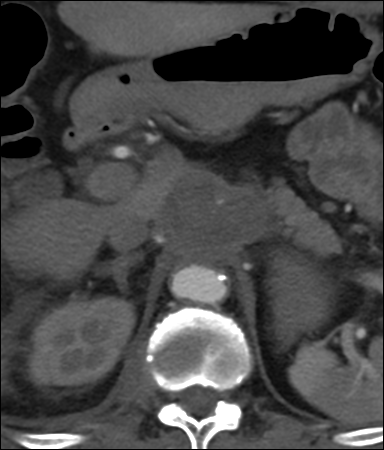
CT angiography of the aorta, axial slice.
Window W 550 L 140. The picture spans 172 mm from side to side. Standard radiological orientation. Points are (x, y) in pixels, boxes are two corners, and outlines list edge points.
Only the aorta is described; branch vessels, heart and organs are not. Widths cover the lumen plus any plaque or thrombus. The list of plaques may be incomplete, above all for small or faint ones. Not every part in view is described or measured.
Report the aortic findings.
[{"segment": "aorta", "location": "(173, 267)-(227, 302)", "finding": "single lumen, without aneurysm or stenosis", "size": "short axis about 16 mm (oblique cut)", "contrast-filled lumen": "near 220 HU", "calcified plaque": "(222, 277), along the left wall"}]